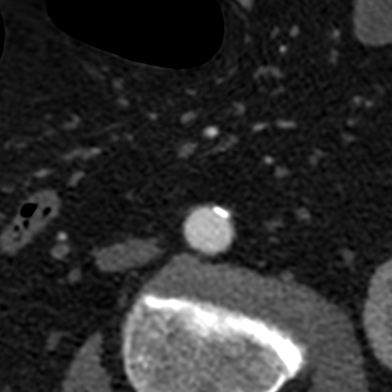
CT angiography of the abdomen, axial slice.
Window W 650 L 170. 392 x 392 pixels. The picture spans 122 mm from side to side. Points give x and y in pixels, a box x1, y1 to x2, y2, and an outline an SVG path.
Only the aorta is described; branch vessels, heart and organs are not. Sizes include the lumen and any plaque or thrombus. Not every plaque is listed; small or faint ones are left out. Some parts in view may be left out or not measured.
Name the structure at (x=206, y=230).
Patent lumen of the abdominal aorta.
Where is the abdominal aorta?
Outline M210 206H222L228 212L230 237L219 248L194 246L188 240L186 224L197 211Z.
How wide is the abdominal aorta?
Measuring 15 by 13 mm.
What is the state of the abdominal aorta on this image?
No aneurysm, dissection or stenosis.
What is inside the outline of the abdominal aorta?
Patent lumen: near 310 HU. Wall calcification: (x=221, y=212), along the left anterior wall.